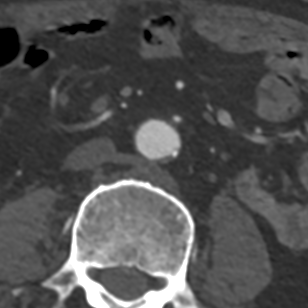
Axial CT angiography image of the abdomen.
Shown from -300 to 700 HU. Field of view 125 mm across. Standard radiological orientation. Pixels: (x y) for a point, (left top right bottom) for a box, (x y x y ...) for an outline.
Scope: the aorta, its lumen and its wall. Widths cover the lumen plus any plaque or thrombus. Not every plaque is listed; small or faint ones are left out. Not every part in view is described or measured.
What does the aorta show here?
Abdominal aorta (136 121 179 158): not aneurysmal, dissected or narrowed, measuring 18 by 15 mm. Calcified plaque: (174 153), on the left posterior side.